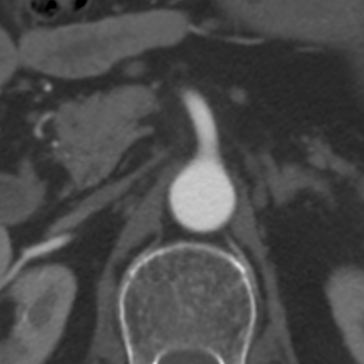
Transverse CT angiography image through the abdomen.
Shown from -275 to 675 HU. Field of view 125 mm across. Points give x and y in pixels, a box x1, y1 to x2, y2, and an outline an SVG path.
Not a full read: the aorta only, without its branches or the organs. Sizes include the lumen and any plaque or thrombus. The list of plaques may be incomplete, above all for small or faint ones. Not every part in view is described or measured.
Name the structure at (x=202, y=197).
Lumen of the abdominal aorta.
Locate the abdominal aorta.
x1=170 y1=151 x2=234 y2=230.
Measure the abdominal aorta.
About 24 mm across.
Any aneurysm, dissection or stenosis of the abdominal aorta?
No aneurysm, dissection or stenosis.
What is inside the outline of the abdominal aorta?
Lumen: about 450 HU.